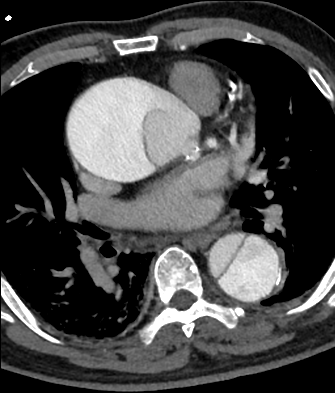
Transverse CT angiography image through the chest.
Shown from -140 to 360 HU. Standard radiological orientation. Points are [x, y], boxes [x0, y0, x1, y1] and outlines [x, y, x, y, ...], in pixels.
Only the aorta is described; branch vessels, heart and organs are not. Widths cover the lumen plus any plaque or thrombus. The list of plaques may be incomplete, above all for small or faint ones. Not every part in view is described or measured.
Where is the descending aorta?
[207, 233, 286, 302].
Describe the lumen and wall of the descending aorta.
True lumen: outline [233, 233, 244, 233, 249, 236, 223, 263, 218, 276, 215, 277, 210, 272, 210, 266, 208, 265, 208, 257, 210, 255, 208, 252, 219, 238], along the right anterior wall, about 230 HU. False lumen: outline [252, 234, 255, 234, 257, 236, 256, 239, 259, 241, 262, 239, 265, 240, 277, 252, 279, 263, 278, 275, 269, 294, 262, 296, 257, 302, 243, 302, 227, 294, 217, 283, 217, 280, 220, 278, 219, 275, 224, 263], near 290 HU. Non-calcified wall material: outline [273, 244, 281, 251, 285, 260, 285, 275, 280, 285, 278, 276, 282, 268, 278, 252, 272, 246], along the left wall, near 70 HU. Calcified plaque: [277, 282], along the left posterior wall.
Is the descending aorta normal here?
Dissection, with two lumens.